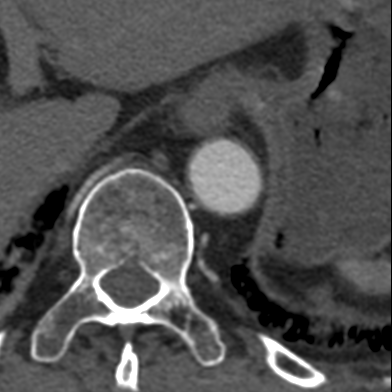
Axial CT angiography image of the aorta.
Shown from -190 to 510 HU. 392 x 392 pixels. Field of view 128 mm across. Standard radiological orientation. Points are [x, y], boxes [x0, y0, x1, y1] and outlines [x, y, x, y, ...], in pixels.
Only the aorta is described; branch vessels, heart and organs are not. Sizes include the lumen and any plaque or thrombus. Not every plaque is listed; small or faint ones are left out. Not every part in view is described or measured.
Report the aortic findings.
Aorta [192, 140, 258, 211]: no aneurysm, dissection or stenosis, about 23 mm across. Patent lumen: about 270 HU.